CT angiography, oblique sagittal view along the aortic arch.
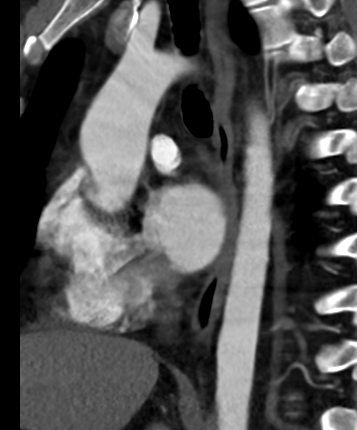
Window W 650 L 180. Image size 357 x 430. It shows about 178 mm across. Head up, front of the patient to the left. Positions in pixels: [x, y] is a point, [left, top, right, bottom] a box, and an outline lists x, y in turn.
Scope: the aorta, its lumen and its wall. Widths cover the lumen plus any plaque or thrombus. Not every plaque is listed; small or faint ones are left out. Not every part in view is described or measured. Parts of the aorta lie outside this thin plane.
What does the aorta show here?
Aorta from the ascending part to the arch outline [142, 33, 154, 33, 153, 48, 160, 53, 179, 55, 181, 61, 188, 63, 188, 67, 186, 66, 176, 75, 157, 100, 148, 131, 145, 134, 145, 151, 135, 183, 96, 184, 92, 167, 81, 149, 82, 126, 102, 87, 120, 63, 127, 49, 129, 35]: not aneurysmal, dissected or narrowed, up to about 32 mm wide on this picture.
Aorta from the descending thoracic part to the diaphragm outline [256, 114, 262, 122, 263, 116, 265, 119, 270, 179, 262, 212, 247, 417, 245, 429, 220, 429, 218, 341, 225, 321, 246, 199, 251, 119]: unremarkable, up to about 16 mm wide on this picture.